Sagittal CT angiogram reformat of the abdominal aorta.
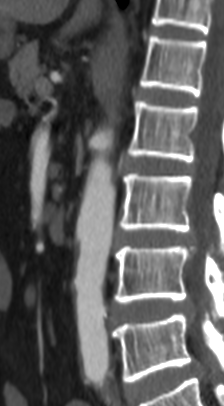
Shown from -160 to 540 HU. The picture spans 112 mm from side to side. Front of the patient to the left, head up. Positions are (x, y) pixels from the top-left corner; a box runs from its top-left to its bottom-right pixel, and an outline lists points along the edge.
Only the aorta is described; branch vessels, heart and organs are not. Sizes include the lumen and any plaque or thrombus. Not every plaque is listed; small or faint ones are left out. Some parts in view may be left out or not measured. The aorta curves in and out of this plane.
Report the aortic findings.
Abdominal aorta outline (99, 129) (111, 132) (109, 159) (115, 177) (112, 255) (107, 257) (104, 285) (112, 388) (95, 388) (80, 375) (72, 308) (76, 210) (81, 208) (91, 164) (99, 153) (91, 145): no aneurysm, dissection or stenosis, up to about 18 mm wide on this picture. Non-calcified plaque or thrombus: (74, 298); (77, 249); (107, 383).